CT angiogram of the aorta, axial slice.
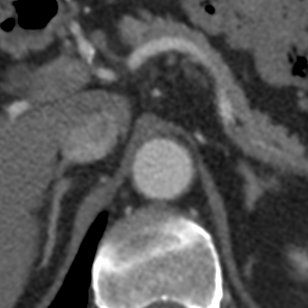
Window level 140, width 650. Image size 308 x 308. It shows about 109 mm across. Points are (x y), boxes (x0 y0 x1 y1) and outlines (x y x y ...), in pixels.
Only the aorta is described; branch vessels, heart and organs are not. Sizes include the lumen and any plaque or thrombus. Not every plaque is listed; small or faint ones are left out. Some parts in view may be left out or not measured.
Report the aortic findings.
Aorta (133 140 191 197): single lumen, without aneurysm or stenosis, measuring 21 by 21 mm.